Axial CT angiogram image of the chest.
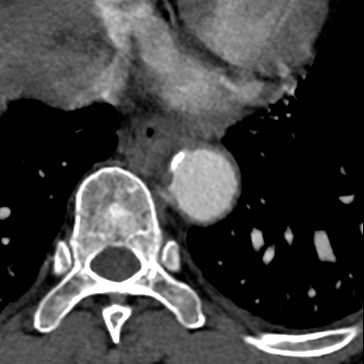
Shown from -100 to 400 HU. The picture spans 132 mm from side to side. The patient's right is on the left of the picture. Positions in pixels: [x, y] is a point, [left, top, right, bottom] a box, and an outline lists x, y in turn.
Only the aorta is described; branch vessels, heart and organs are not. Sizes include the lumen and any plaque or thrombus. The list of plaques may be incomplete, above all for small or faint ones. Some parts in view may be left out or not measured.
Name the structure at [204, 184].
Lumen of the descending aorta.
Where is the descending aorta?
[170, 149, 234, 218].
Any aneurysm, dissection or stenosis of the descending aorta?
No aneurysm, dissection or stenosis.
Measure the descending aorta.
Diameter about 25 mm.
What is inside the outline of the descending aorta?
Lumen: about 250 HU. Calcified plaque: [177, 159], on the right anterior side.